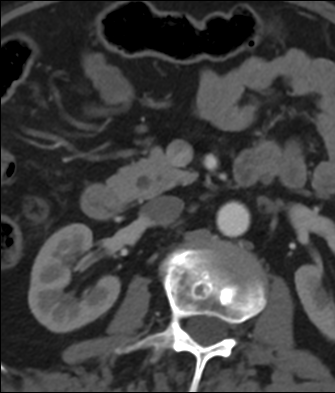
CT angiography of the abdomen, axial slice.
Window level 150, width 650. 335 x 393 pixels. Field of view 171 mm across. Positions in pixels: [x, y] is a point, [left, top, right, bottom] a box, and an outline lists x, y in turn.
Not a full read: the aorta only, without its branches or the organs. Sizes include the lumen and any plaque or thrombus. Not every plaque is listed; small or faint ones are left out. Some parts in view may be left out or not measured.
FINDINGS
Abdominal aorta outline [231, 202, 241, 204, 249, 215, 247, 228, 236, 236, 226, 235, 217, 225, 217, 213, 220, 208]: no aneurysm, dissection or stenosis, 18 x 17 mm. Patent lumen: near 240 HU.
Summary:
No aneurysm, dissection or stenosis here.